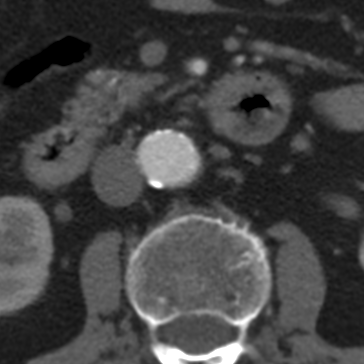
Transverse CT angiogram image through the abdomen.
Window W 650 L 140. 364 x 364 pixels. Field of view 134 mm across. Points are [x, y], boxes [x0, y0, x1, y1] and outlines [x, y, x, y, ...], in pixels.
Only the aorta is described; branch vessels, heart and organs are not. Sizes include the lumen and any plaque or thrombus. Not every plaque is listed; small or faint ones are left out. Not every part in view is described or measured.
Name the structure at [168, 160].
Patent lumen of the abdominal aorta.
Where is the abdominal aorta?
Outline [154, 131, 183, 133, 191, 141, 198, 156, 198, 165, 186, 180, 167, 183, 159, 189, 152, 189, 144, 181, 139, 148, 141, 142].
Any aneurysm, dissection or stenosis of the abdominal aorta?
No aneurysm, dissection or stenosis.
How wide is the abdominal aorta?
22 x 21 mm.
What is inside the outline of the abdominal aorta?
Patent lumen: near 250 HU. Calcified plaque: [156, 184], on the right posterior side.